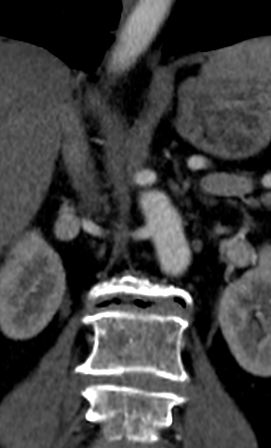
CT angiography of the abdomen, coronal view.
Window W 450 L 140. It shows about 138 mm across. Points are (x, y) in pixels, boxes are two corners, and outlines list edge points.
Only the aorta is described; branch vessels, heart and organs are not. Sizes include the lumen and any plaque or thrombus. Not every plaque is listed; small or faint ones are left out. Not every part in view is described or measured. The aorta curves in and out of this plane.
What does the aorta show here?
Descending aorta outline (140, 0) (167, 0) (167, 4) (149, 40) (138, 53) (124, 60) (118, 60) (115, 54) (118, 52) (117, 49) (123, 45) (122, 34) (131, 15) (139, 6): no aneurysm, dissection or stenosis, only partly in this plane.
Abdominal aorta (142, 194)-(188, 271): no aneurysm, dissection or stenosis, up to about 16 mm wide on this picture.